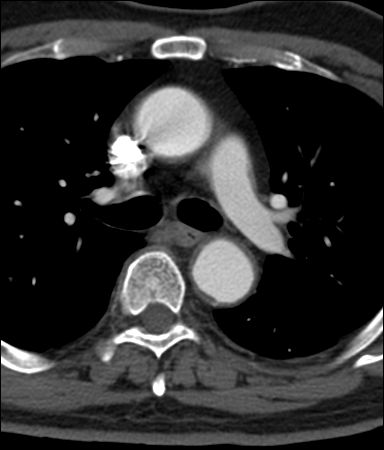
Transverse CT angiogram image through the chest.
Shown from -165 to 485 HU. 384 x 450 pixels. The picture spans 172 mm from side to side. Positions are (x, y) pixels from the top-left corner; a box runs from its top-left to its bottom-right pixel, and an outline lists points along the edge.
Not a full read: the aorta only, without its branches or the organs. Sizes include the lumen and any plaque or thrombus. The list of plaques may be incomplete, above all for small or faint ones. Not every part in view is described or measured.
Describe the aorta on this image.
Ascending aorta: (135, 89)-(207, 155)
- finding: no aneurysm, dissection or stenosis
- size: 33 x 30 mm
- lumen: near 320 HU
Descending thoracic aorta: (188, 234)-(258, 305)
- finding: wider than usual
- size: 33 x 32 mm
- lumen: outline (218, 240) (236, 246) (251, 269) (252, 280) (246, 292) (235, 300) (217, 301) (215, 296) (198, 285) (193, 274) (200, 253) (206, 246), near 320 HU
- non-calcified wall material: (248, 253), nearly circumferential